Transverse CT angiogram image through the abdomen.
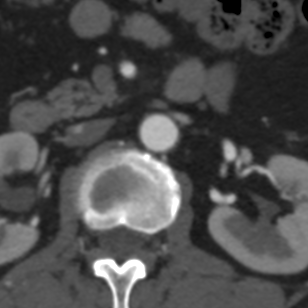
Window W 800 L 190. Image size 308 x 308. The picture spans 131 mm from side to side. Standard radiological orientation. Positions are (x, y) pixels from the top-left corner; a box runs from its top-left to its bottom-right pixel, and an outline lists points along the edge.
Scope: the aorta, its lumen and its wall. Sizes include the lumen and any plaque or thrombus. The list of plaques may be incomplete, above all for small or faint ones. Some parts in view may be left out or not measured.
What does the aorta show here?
Abdominal aorta outline (151, 116) (164, 116) (176, 128) (174, 142) (164, 150) (148, 148) (142, 140) (142, 125): not aneurysmal, dissected or narrowed, about 15 mm across.